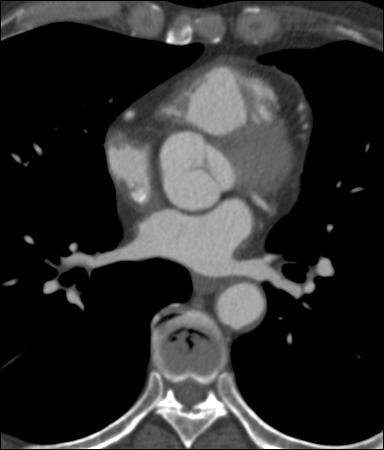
Axial CT angiography image of the chest.
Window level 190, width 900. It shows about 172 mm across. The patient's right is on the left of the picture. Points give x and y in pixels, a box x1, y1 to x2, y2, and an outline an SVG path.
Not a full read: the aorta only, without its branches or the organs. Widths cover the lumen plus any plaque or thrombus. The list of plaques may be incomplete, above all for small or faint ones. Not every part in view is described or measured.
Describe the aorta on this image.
Proximal ascending aorta (x=179, y=151): no dissection or stenosis seen.
Descending thoracic aorta x1=216 y1=284 x2=263 y2=329: single lumen, without aneurysm or stenosis, diameter about 21 mm. Patent lumen: about 320 HU.